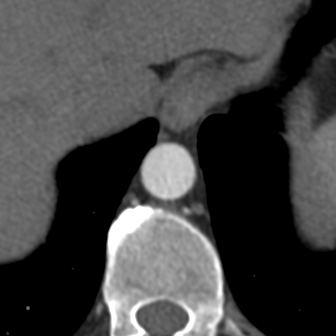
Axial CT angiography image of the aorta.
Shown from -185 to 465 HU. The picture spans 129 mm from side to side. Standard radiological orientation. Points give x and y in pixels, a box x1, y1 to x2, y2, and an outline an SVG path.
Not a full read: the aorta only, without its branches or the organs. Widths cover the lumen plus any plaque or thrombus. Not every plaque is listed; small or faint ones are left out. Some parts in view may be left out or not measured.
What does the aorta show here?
Aorta outline M161 144H176L183 148L194 167L191 185L173 199L155 196L143 182L146 157Z: not aneurysmal, dissected or narrowed, diameter about 21 mm.